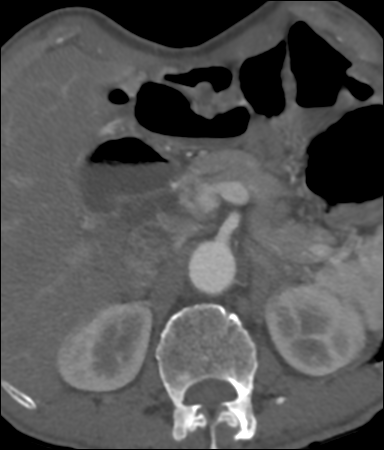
Transverse CT angiogram image through the aorta.
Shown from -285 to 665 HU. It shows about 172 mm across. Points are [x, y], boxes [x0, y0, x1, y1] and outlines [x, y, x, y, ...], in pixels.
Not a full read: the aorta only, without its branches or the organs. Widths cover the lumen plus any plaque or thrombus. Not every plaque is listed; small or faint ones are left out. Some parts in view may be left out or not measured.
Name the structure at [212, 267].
Lumen of the aorta.
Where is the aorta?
[189, 242, 234, 291].
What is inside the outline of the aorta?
Lumen: near 340 HU.
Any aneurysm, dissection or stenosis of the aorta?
Not aneurysmal, dissected or narrowed.
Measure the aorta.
Diameter about 22 mm.